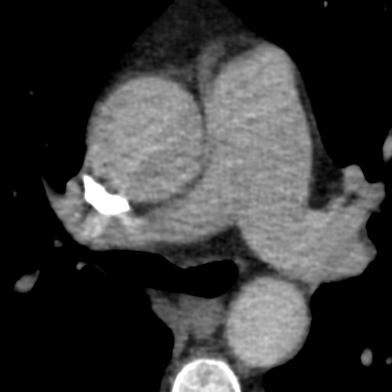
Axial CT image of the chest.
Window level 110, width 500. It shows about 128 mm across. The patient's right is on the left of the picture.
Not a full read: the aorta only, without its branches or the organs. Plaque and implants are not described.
The image passes through the ascending aorta and descending thoracic aorta.
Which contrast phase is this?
This is an arterial-phase CT angiogram. The aortic blood measures about 160 HU.
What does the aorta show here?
Normal aorta.